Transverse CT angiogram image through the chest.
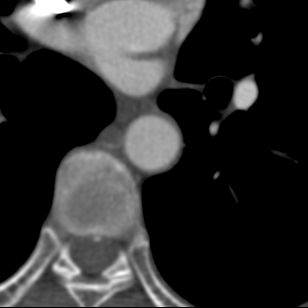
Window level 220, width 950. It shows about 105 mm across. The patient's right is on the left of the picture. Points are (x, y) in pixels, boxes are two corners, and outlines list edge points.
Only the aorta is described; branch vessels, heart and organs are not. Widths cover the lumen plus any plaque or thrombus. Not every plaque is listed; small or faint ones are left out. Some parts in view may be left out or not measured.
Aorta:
Descending aorta (125, 117)-(177, 169): not aneurysmal, dissected or narrowed, measuring 18 by 18 mm. Lumen: near 340 HU.
IMPRESSION
No aneurysm, dissection or stenosis here.